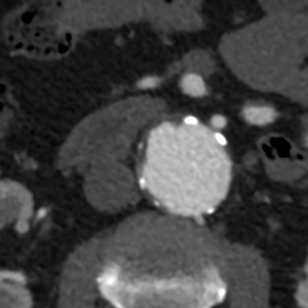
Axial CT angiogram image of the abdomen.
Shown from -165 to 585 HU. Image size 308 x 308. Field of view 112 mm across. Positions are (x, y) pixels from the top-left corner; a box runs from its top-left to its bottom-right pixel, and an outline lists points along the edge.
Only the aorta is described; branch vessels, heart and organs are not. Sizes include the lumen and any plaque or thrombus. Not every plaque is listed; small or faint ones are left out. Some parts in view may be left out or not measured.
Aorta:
Abdominal aorta outline (170, 116) (192, 116) (226, 141) (228, 188) (211, 213) (174, 215) (162, 211) (149, 202) (136, 183) (133, 153) (138, 139) (150, 125): aneurysm, 38 x 35 mm. Contrast-filled lumen: about 370 HU. Non-calcified plaque or thrombus: (138, 159), on the right side; (149, 197), on the right posterior side; (174, 119), on the anterior side. Wall calcification: (142, 181), on the right side; (191, 120), along the anterior wall; (210, 210), along the left posterior wall; (221, 139), on the left anterior side.
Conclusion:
Aneurysm of the abdominal aorta. Calcified and non-calcified wall material.